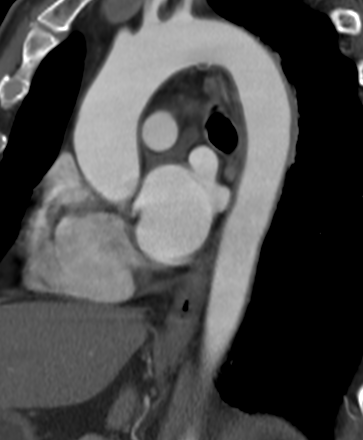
Oblique sagittal (candy-cane) CT angiogram reformat of the thoracic aorta.
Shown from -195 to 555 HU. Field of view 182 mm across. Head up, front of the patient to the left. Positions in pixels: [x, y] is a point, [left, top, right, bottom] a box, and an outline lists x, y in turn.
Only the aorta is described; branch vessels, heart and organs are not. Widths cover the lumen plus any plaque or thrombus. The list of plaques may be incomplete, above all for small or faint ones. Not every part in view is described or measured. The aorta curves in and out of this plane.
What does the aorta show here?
Aorta from the ascending part to the descending thoracic part outline [175, 15, 248, 35, 278, 73, 289, 111, 283, 167, 239, 312, 213, 358, 207, 344, 211, 291, 248, 159, 248, 125, 231, 70, 204, 60, 175, 69, 157, 85, 136, 120, 137, 172, 84, 172, 75, 149, 82, 100, 120, 33, 136, 35, 144, 25, 167, 23]: no aneurysm, dissection or stenosis, up to about 30 mm wide on this picture.